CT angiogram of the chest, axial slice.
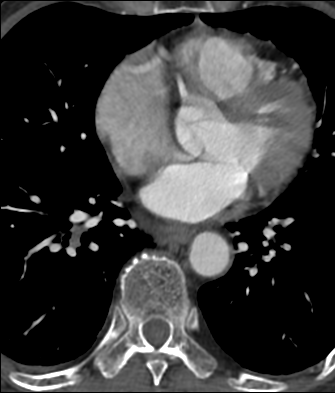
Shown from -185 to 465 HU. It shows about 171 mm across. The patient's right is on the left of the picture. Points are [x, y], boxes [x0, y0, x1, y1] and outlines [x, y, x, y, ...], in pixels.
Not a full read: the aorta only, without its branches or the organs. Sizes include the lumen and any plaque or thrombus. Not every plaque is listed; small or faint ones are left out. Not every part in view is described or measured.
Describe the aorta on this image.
Descending thoracic aorta: outline [203, 233, 219, 237, 227, 246, 227, 261, 222, 269, 213, 274, 199, 273, 191, 262, 193, 243]
- finding: not aneurysmal, dissected or narrowed
- size: diameter about 20 mm